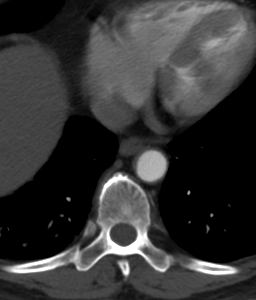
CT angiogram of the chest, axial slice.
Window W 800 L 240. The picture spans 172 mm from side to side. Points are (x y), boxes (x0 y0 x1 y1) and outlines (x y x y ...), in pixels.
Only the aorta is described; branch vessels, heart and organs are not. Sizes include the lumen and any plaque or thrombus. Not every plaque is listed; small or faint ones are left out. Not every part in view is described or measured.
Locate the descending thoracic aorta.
(133 149 167 183).
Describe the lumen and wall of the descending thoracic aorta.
Patent lumen: outline (151 150 159 152 165 159 166 164 160 177 148 181 142 179 138 175 137 163 143 153), about 390 HU.
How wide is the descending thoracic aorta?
Diameter about 24 mm.
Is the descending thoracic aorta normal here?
Not aneurysmal, dissected or narrowed.